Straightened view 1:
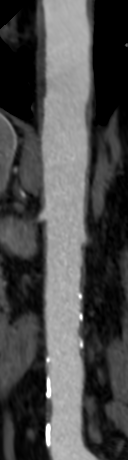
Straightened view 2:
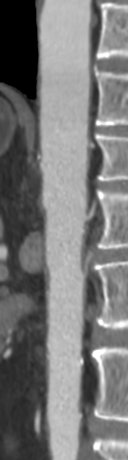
Straightened (curved planar) CT angiography reformats of the aorta in two planes at right angles.
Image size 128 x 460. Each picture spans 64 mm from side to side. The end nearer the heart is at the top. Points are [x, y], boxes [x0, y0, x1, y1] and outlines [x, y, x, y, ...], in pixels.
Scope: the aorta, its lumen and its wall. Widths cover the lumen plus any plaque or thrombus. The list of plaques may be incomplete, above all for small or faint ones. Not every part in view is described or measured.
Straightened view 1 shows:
Aorta from the descending thoracic part to the abdominal part outline [38, 0, 90, 0, 92, 8, 88, 51, 92, 99, 87, 114, 89, 157, 79, 307, 83, 321, 80, 437, 90, 454, 81, 459, 53, 459, 46, 445, 48, 241, 42, 217, 46, 200, 42, 198, 43, 131, 37, 90]: single lumen, without aneurysm or stenosis, greatest width here about 26 mm. Non-calcified wall material: outline [38, 0, 42, 0, 46, 44, 46, 96, 43, 103, 42, 125, 39, 123, 38, 106, 40, 104, 37, 90, 40, 60, 37, 54, 40, 46]; [89, 6]. Calcified plaque: [48, 393]; [48, 429].
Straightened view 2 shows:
Aorta from the descending thoracic part to the abdominal part outline [40, 0, 91, 0, 84, 259, 80, 264, 81, 418, 75, 459, 53, 459, 46, 400, 49, 292, 44, 276, 44, 178, 37, 165, 42, 144]: no aneurysm, dissection or stenosis, greatest width here about 24 mm. Non-calcified wall material: [40, 4].
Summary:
No aneurysm, dissection or stenosis here. Atherosclerosis, with calcified and non-calcified wall material.